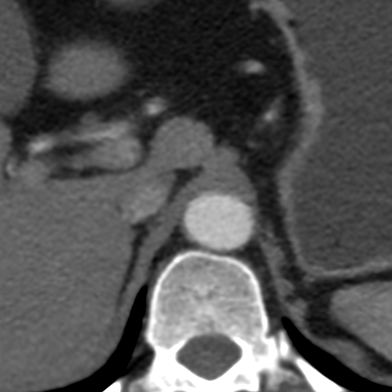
Transverse CT angiogram image through the aorta.
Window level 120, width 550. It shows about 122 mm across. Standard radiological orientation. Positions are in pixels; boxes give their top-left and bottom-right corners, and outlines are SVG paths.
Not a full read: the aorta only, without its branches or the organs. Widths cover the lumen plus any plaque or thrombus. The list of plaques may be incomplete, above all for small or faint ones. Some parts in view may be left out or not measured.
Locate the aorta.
x1=187 y1=194 x2=250 y2=249.
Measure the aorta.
21 x 17 mm.
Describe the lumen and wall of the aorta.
Contrast-filled lumen: about 240 HU.
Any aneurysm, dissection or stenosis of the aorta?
No aneurysm, dissection or stenosis.